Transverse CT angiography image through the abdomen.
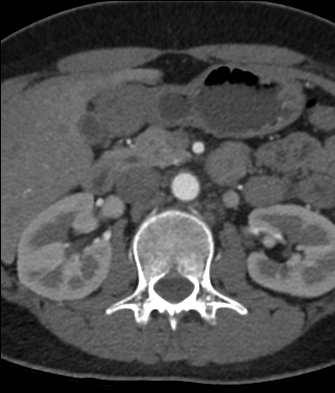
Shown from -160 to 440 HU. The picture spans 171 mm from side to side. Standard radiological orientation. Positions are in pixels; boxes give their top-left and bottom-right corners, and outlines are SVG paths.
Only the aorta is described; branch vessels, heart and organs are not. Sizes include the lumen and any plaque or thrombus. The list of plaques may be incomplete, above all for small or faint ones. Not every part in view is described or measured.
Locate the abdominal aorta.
x1=173 y1=174 x2=197 y2=198.
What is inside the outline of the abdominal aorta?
Lumen: about 310 HU.
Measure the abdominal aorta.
About 13 mm across.
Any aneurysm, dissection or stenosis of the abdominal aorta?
Unremarkable.